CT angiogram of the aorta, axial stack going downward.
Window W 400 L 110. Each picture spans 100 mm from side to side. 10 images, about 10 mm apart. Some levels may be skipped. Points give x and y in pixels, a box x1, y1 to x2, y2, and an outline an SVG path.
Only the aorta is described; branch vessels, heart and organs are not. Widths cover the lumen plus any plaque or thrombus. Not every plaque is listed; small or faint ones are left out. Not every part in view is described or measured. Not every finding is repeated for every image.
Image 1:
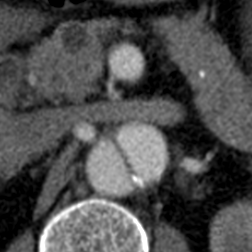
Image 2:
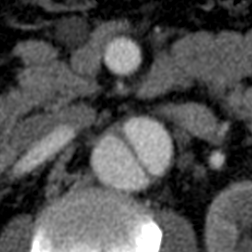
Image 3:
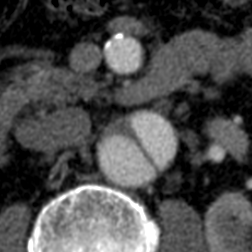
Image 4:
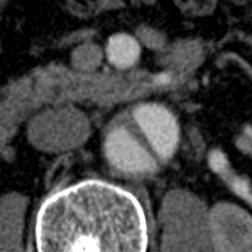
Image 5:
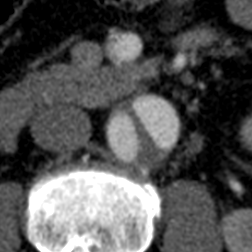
Image 4. Abdominal aorta x1=103 y1=104 x2=176 y2=171: dissected, with a true and a false lumen, 31 x 25 mm. True lumen: (x=159, y=126), on the left anterior side. False lumen: (x=125, y=153), along the right posterior wall, about 170 HU. Non-calcified plaque or thrombus: (x=125, y=120), on the right anterior side.
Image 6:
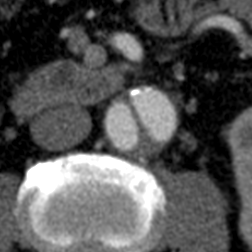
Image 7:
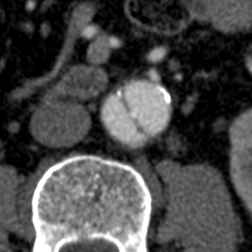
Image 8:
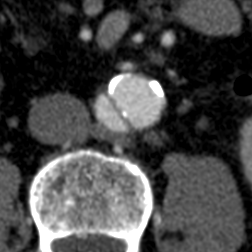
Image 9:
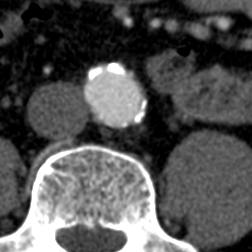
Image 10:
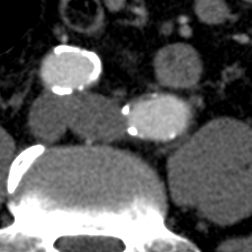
Image 7. Abdominal aorta x1=102 y1=80 x2=170 y2=145: dissection, 28 x 23 mm. True lumen: (x=146, y=104), along the left anterior wall. False lumen: (x=118, y=120), on the right posterior side, about 190 HU. Wall calcification: (x=167, y=97), on the left anterior side.
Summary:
Dissection of the abdominal aorta, seen from images 1 to 8, widest on image 5 (short axis about 26 mm). Calcified plaque.